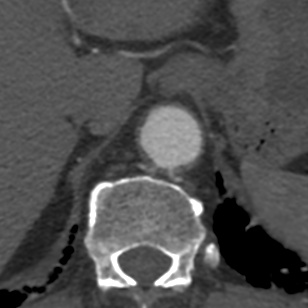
Axial CT angiography image of the aorta.
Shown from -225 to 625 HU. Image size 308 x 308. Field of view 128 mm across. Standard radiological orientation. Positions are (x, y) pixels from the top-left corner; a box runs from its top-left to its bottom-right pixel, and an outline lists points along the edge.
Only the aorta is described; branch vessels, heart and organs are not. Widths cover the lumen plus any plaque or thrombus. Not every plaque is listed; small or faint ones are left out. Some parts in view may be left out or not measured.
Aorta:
Aorta (139, 108)-(200, 172): not aneurysmal, dissected or narrowed, diameter about 26 mm. Patent lumen: about 310 HU. Non-calcified wall material: (148, 158), on the right posterior side; (181, 166), on the posterior side.
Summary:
No aneurysm, dissection or stenosis here. Non-calcified plaque or thrombus.